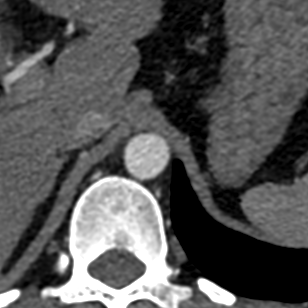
Transverse CT angiography image through the aorta.
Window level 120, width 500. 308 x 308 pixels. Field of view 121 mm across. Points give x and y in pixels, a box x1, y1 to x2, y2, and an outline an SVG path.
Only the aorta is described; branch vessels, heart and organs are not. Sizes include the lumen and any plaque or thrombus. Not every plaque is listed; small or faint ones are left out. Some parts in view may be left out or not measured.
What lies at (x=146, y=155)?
Patent lumen of the aorta.
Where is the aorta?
x1=125 y1=134 x2=168 y2=179.
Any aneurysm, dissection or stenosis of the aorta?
Normal.
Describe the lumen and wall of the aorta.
Patent lumen: near 220 HU.
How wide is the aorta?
Measuring 19 by 17 mm.